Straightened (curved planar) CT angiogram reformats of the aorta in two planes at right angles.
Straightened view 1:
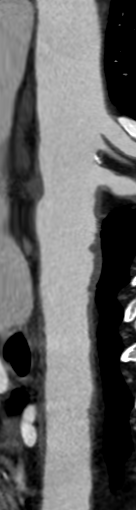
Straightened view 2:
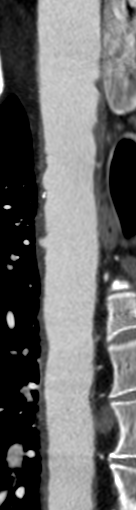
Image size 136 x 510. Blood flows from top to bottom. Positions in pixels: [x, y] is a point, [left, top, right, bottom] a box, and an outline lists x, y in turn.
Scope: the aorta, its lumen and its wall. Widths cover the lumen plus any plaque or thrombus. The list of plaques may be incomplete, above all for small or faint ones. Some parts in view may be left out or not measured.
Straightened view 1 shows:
Aorta from the ascending part to the descending thoracic part [35, 0, 111, 509]: single lumen, without aneurysm or stenosis. Non-calcified plaque or thrombus: outline [45, 411, 48, 413, 46, 436, 43, 435, 41, 424]; outline [96, 230, 99, 231, 97, 237, 99, 251, 102, 254, 100, 256, 102, 265, 99, 267, 95, 288, 92, 290, 94, 298, 90, 318, 93, 328, 89, 334, 86, 313, 89, 300, 87, 285, 92, 272, 93, 255, 88, 248, 94, 239]; outline [99, 185, 102, 200, 98, 210, 100, 226, 96, 228, 93, 211, 94, 190]. Wall calcification: [96, 158].
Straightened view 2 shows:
Aorta from the ascending part to the descending thoracic part [36, 0, 100, 509]: no aneurysm, dissection or stenosis. Non-calcified plaque or thrombus: [42, 233]; [46, 482]. Wall calcification: [44, 195].
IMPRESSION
No aneurysm, dissection or stenosis here. Atherosclerosis, with calcified and non-calcified wall material.